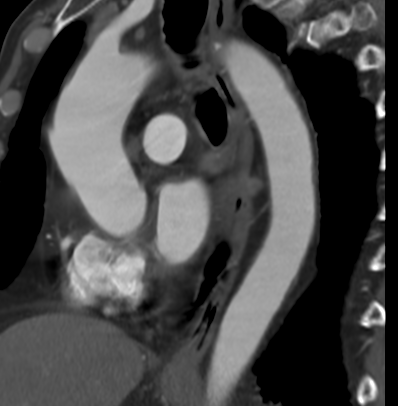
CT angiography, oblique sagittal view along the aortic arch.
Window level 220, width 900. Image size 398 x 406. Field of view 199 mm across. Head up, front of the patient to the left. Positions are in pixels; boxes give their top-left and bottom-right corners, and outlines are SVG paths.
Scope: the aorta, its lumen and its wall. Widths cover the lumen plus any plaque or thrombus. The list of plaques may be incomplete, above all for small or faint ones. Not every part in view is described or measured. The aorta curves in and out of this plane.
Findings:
Ascending aorta outline M96 38H119L117 49L120 53L146 58L152 68L129 109L120 134L122 150L138 189H73L58 166L49 141V131L54 126V115L60 95Z: no dissection or stenosis seen; the true width is hard to judge on this cut, greatest width here about 34 mm.
Descending thoracic aorta outline M234 41L255 50L274 67L305 124L311 150L314 219L296 273L253 352L227 392L218 402L216 398L211 402L208 383L223 318L258 258L272 222L271 182L264 142L225 63V51Z: single lumen, without aneurysm or stenosis, greatest width here about 22 mm.
Conclusion:
No dissection or stenosis here.